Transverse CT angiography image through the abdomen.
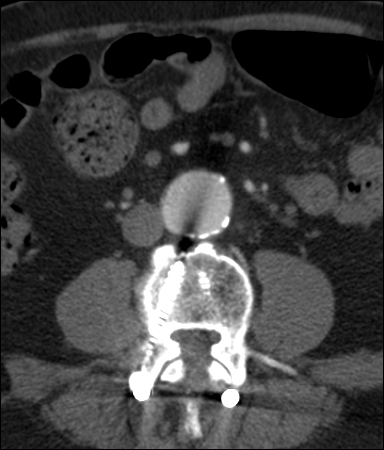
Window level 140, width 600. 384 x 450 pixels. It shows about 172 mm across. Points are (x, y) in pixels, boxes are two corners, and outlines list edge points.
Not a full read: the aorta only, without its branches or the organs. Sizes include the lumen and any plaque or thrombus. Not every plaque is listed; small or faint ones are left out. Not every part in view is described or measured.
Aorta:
Abdominal aorta outline (186, 173) (221, 174) (227, 180) (230, 224) (215, 236) (207, 239) (198, 239) (195, 236) (201, 212) (198, 204) (189, 212) (179, 231) (171, 231) (162, 224) (162, 203) (167, 190): aneurysmal, long axis about 34 mm. Wall calcification: (222, 179), along the left anterior wall; (225, 223), on the left posterior side.
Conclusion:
Aneurysm of the abdominal aorta. Calcified plaque.